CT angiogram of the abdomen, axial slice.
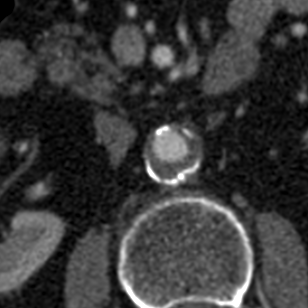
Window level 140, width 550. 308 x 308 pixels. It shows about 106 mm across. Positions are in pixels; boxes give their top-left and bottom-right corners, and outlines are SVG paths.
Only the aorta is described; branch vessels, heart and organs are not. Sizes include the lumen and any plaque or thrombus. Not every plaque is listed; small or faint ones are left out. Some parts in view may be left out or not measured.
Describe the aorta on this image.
Abdominal aorta outline M160 126L187 128L201 150L197 170L179 184L156 182L146 172V150Z: stenosis, about 20 mm across. Lumen: outline M164 134H177L186 145V154L174 160L160 159L154 151V143Z, on the anterior side, 25% of the cross-section. Non-calcified plaque or thrombus: outline M193 138L199 144L201 156L194 157L173 176L161 177L146 158V150L152 147L160 160H179L187 154L186 141Z, near 40 HU. Wall calcification: (x=159, y=131), on the anterior side; (x=180, y=176), along the posterior wall.